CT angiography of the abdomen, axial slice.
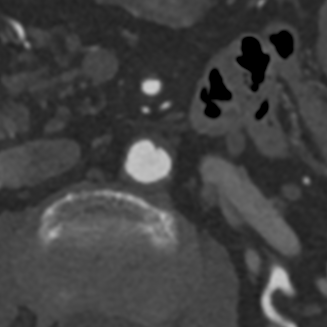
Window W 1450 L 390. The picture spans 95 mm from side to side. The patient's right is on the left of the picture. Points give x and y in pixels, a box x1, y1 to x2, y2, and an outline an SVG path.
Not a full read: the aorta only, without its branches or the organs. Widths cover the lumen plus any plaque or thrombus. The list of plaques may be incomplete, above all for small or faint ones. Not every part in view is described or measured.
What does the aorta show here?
Abdominal aorta: x1=125 y1=138 x2=172 y2=183
- finding: not aneurysmal, dissected or narrowed
- size: about 14 mm across
- lumen: about 720 HU